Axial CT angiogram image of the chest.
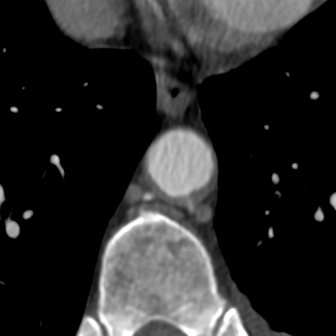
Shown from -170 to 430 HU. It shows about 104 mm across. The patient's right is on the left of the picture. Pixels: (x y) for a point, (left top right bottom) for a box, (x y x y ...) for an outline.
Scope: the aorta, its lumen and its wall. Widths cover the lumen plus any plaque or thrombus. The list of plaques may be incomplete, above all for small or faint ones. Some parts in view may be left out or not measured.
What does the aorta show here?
[{"segment": "descending thoracic aorta", "location": "outline (171 132 193 134 215 156 215 189 199 205 185 207 162 200 143 181 151 152)", "finding": "single lumen, without aneurysm or stenosis", "size": "diameter about 23 mm", "contrast-filled lumen": "outline (171 132 193 134 205 146 211 160 207 180 176 196 162 189 149 171 151 152), near 250 HU", "non-calcified wall material": "outline (146 170 167 195 174 197 200 190 212 174 215 189 199 205 176 205 158 198 147 187 143 181), on the posterior side, near 50 HU"}]